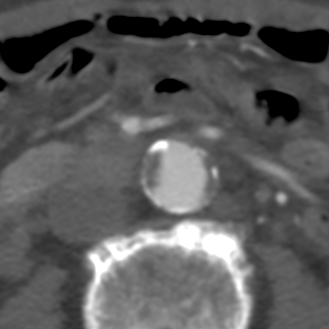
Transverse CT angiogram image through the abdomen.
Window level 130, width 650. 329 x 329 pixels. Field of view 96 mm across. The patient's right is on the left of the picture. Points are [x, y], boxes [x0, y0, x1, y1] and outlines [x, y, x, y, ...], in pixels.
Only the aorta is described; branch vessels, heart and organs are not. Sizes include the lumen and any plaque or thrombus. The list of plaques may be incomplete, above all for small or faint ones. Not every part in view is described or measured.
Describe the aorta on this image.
[{"segment": "abdominal aorta", "location": "[141, 138, 219, 212]", "finding": "non-enhancing wall thickening beside the lumen", "size": "24 x 22 mm", "patent lumen": "[183, 174], taking 55% of the vessel's area, near 260 HU", "wall thickening": "outline [148, 154, 161, 154, 159, 184, 153, 190, 148, 189, 144, 173], on the right side; outline [208, 150, 219, 166, 219, 184, 214, 196, 203, 204, 206, 170, 201, 159], along the left wall", "calcified plaque": "[161, 144], on the right anterior side"}]